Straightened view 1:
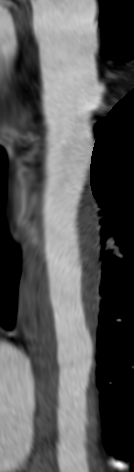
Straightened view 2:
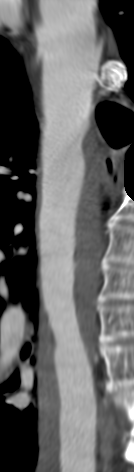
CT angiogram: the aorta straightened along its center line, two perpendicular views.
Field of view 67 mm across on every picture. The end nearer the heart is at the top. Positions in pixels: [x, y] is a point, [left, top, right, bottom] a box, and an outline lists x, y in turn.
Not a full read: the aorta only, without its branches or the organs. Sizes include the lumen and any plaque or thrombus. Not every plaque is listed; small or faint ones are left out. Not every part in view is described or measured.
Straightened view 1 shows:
Aorta from the ascending part to the arch: outline [32, 0, 95, 1, 96, 47, 93, 58, 98, 67, 97, 77, 101, 78, 99, 82, 108, 85, 108, 89, 100, 104, 90, 112, 92, 120, 89, 125, 93, 130, 69, 126, 45, 114, 45, 88, 40, 45, 33, 26]
- finding: no aneurysm, dissection or stenosis
- size: greatest width here about 30 mm
Aorta from the arch to the descending thoracic part: outline [43, 110, 52, 121, 91, 130, 94, 137, 89, 185, 97, 208, 101, 272, 92, 350, 99, 408, 93, 471, 40, 471, 38, 465, 41, 325, 37, 290, 41, 272, 35, 245, 43, 206]
- finding: non-enhancing thickening of the wall that narrows the lumen
- size: greatest width here about 30 mm
- patent lumen: outline [47, 118, 89, 131, 92, 141, 74, 221, 81, 270, 79, 292, 92, 350, 85, 388, 87, 422, 83, 447, 87, 471, 61, 471, 58, 460, 60, 366, 44, 250]
- wall thickening: outline [40, 218, 44, 226, 43, 250, 59, 366, 56, 411, 59, 443, 56, 447, 60, 471, 40, 471, 38, 465, 41, 452, 36, 423, 41, 373, 37, 354, 41, 349, 41, 325, 37, 290, 41, 272, 39, 249, 35, 245, 40, 235]; outline [86, 178, 89, 179, 91, 194, 96, 204, 95, 212, 98, 217, 96, 224, 99, 229, 97, 243, 100, 272, 97, 288, 99, 299, 93, 339, 90, 337, 84, 319, 80, 292, 82, 270, 79, 260, 78, 234, 75, 228, 76, 208, 84, 186, 83, 181]; outline [91, 364, 95, 367, 93, 380, 96, 394, 94, 396, 97, 398, 96, 404, 99, 409, 95, 428, 97, 453, 92, 461, 93, 471, 88, 471, 84, 440, 86, 438, 85, 426, 88, 422, 86, 388]
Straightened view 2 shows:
Aorta from the ascending part to the arch: outline [40, 0, 95, 0, 93, 40, 95, 47, 100, 48, 97, 63, 101, 66, 96, 72, 103, 78, 92, 91, 91, 115, 87, 119, 44, 131, 36, 117, 43, 91, 43, 60, 38, 55, 36, 36, 36, 27, 42, 24]
- finding: no aneurysm, dissection or stenosis
- size: up to about 28 mm wide on this picture
- non-calcified plaque or thrombus: [40, 115]
Aorta from the arch to the descending thoracic part: outline [89, 117, 101, 173, 96, 198, 100, 280, 92, 324, 92, 384, 100, 408, 95, 471, 39, 471, 38, 141, 40, 129, 65, 127]
- finding: non-enhancing thickening of the wall that narrows the lumen
- size: greatest width here about 32 mm
- patent lumen: [61, 195]
- wall thickening: [49, 411]; [87, 257]
Conclusion:
Non-enhancing wall thickening of the aortic arch and descending aorta. Non-calcified plaque or thrombus.